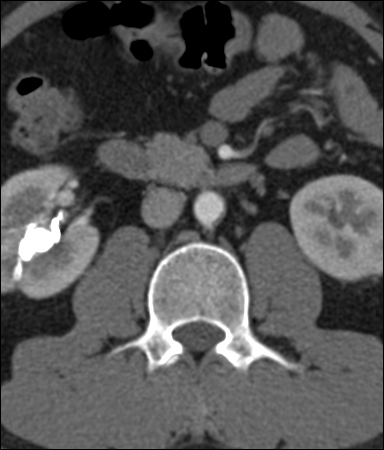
Transverse CT angiogram image through the abdomen.
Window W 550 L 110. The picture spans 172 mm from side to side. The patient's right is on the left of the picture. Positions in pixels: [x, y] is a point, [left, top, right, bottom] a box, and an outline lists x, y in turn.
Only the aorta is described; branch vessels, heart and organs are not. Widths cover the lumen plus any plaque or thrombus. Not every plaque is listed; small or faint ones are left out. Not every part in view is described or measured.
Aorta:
Abdominal aorta [195, 194, 222, 224]: not aneurysmal, dissected or narrowed, measuring 14 by 12 mm. Contrast-filled lumen: about 230 HU.
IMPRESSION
No aneurysm, dissection or stenosis here.